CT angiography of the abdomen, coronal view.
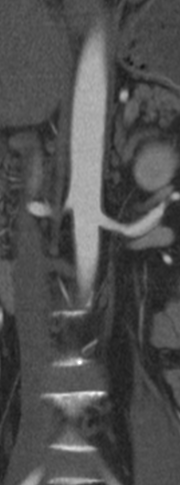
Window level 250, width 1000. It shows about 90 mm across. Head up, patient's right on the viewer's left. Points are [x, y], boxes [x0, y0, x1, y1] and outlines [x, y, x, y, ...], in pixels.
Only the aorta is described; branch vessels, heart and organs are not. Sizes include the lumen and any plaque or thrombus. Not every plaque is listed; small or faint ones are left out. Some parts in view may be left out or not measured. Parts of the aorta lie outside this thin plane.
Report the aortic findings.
Aorta from the diaphragm to the abdominal part [66, 41, 105, 269]: no aneurysm, dissection or stenosis, up to about 16 mm wide on this picture.